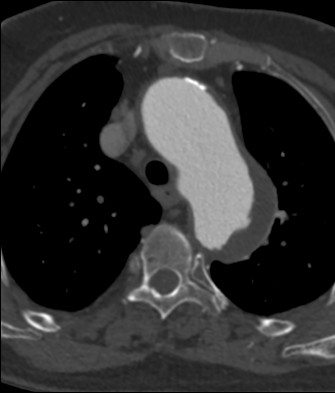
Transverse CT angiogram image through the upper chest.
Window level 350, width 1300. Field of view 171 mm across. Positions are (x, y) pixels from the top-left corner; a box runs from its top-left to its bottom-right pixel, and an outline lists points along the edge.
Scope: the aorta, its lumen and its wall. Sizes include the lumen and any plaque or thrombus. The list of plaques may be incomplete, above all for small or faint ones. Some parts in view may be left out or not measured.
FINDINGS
Aortic arch outline (172, 76) (189, 77) (207, 88) (226, 113) (237, 149) (257, 166) (273, 192) (275, 218) (269, 236) (252, 254) (240, 260) (219, 260) (198, 244) (193, 230) (193, 211) (176, 187) (177, 170) (145, 135) (141, 119) (144, 94) (158, 79): aneurysmal, seen along its length, about 42 mm in width. Lumen: (196, 143), near 560 HU. Non-calcified wall material: (251, 238). Calcified plaque: (201, 87).
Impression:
Aneurysm of the aortic arch. Calcified plaque and non-calcified plaque or thrombus.